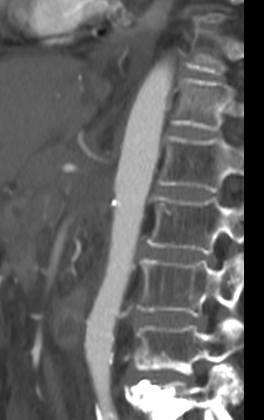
CT angiogram of the abdomen, sagittal view.
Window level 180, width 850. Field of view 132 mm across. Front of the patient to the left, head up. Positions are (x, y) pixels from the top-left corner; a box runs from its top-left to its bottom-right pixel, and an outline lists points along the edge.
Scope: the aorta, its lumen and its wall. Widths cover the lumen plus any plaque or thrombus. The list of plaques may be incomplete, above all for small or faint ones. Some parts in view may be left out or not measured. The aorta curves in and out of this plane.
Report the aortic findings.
Aorta from the diaphragm to the abdominal part: outline (158, 67) (164, 67) (169, 79) (158, 151) (144, 198) (130, 269) (113, 321) (113, 359) (108, 365) (108, 384) (100, 386) (95, 384) (85, 347) (88, 320) (109, 266) (115, 215) (112, 200) (117, 194) (115, 183) (129, 118) (148, 77)
- finding: not aneurysmal, dissected or narrowed
- size: up to about 18 mm wide on this picture
- wall calcification: (114, 202)